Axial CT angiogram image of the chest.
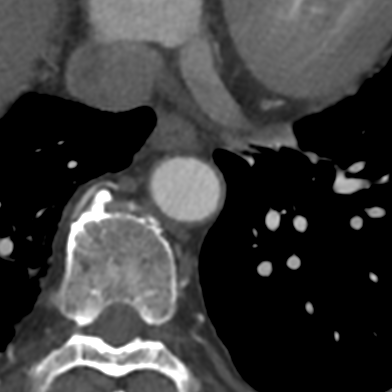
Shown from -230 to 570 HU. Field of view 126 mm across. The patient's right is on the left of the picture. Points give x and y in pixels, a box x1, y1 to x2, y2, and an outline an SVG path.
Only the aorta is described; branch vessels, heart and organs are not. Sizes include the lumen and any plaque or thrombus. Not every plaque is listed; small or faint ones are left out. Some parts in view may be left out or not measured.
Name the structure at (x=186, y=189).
Contrast-filled lumen of the descending thoracic aorta.
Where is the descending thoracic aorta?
Outline M171 160H195L214 173L218 198L207 215L199 219H177L156 202L154 175Z.
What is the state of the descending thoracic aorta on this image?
Not aneurysmal, dissected or narrowed.
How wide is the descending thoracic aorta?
Measuring 22 by 19 mm.
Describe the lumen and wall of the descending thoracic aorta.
Contrast-filled lumen: near 300 HU.